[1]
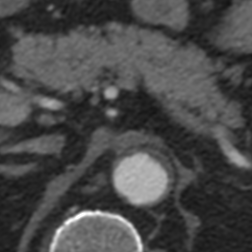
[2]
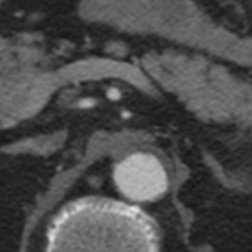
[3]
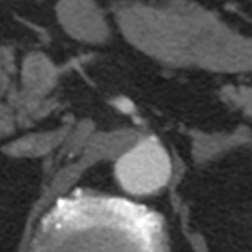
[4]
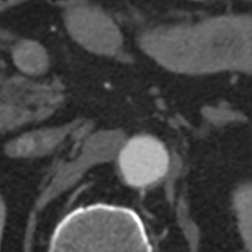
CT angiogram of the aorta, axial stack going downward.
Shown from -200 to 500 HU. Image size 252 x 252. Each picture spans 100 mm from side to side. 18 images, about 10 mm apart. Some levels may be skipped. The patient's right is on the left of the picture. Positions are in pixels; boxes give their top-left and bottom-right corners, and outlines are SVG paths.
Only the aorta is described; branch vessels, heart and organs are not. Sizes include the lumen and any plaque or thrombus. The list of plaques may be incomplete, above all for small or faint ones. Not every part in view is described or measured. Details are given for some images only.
Image 2. Aorta outline M132 146L153 148L170 167L168 186L154 198L134 199L115 179L118 157Z: not aneurysmal, dissected or narrowed, measuring 23 by 21 mm. Lumen: (x=140, y=178). Non-calcified plaque or thrombus: (x=143, y=150), on the anterior side.
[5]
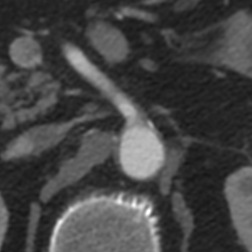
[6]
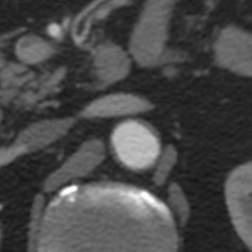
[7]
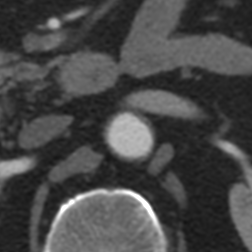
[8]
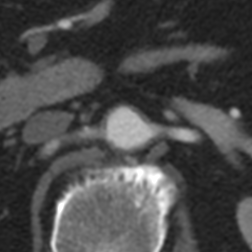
Image 7. Aorta outline M124 114H139L151 124L153 143L144 154H122L110 143V128L115 119Z: no aneurysm, dissection or stenosis, 18 x 17 mm.
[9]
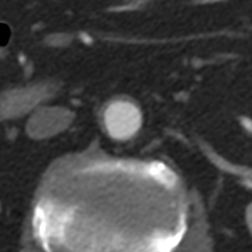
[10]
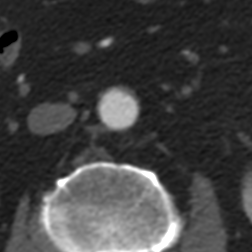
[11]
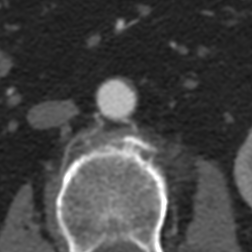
Image 9. Abdominal aorta outline M112 99H126L138 111V126L125 139H112L102 128L103 106Z: single lumen, without aneurysm or stenosis, measuring 17 by 15 mm. Lumen: (x=122, y=119).
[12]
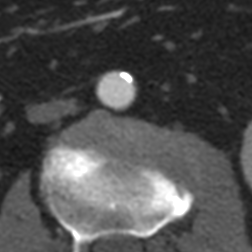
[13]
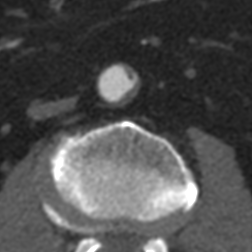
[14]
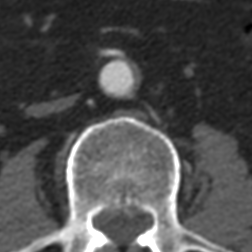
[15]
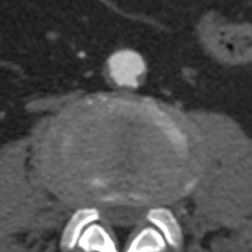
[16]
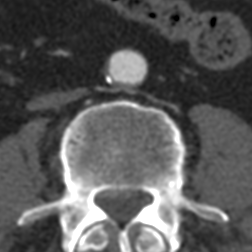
Image 16. Abdominal aorta outline M119 50H132L143 59V79L132 88H119L107 79L108 59Z: not aneurysmal, dissected or narrowed, about 16 mm across. Lumen: (x=127, y=67). Non-calcified plaque or thrombus: (x=122, y=85), along the posterior wall. Calcified plaque: (x=108, y=79), along the right posterior wall.
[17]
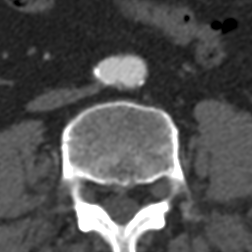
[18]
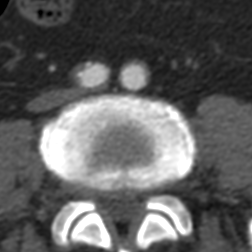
Image 17. Abdominal aorta outline M109 58H137L143 66V81L139 84H125L122 81L105 83L97 78L93 74V67Z: no aneurysm, dissection or stenosis, short axis about 10 mm, close to where it divides. Calcified plaque: (x=97, y=71).
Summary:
No aneurysm, dissection or stenosis on these images. Atherosclerosis, with calcified plaque and non-calcified plaque or thrombus.